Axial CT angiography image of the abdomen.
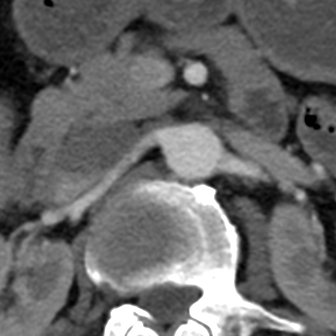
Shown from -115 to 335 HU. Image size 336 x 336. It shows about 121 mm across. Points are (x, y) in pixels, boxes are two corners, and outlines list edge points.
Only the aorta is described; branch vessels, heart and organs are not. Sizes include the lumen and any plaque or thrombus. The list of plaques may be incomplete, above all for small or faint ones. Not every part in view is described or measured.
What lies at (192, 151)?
Lumen of the abdominal aorta.
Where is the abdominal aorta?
(163, 126)-(218, 175).
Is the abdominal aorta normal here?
Not aneurysmal, dissected or narrowed.
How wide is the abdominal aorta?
Measuring 22 by 18 mm.
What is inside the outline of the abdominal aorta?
Lumen: near 210 HU.